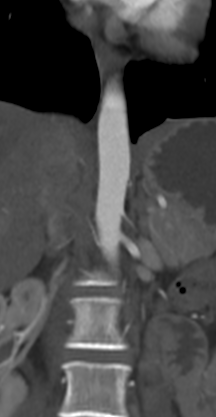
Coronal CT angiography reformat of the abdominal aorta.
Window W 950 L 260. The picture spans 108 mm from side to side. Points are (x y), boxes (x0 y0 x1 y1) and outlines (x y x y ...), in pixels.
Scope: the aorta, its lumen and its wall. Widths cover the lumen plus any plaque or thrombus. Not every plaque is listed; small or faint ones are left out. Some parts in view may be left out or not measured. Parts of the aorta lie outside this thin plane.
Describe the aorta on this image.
Aorta from the diaphragm to the abdominal part outline (108 94 119 94 121 97 128 149 127 177 124 181 122 211 117 228 122 238 119 238 115 244 114 253 106 251 102 244 102 231 97 215 101 180 100 118 103 110 102 103): normal, up to about 14 mm wide on this picture.